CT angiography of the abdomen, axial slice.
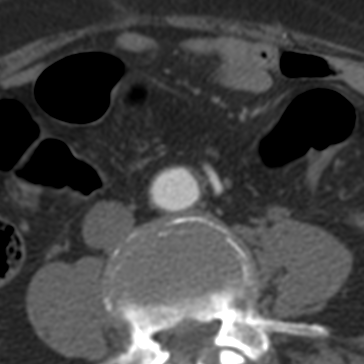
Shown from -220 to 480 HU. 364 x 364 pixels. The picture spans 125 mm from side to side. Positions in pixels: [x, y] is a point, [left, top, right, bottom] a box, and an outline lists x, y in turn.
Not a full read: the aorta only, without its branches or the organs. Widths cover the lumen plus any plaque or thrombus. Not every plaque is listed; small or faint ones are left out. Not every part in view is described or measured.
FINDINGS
Abdominal aorta [153, 168, 201, 210]: not aneurysmal, dissected or narrowed, 18 x 15 mm.
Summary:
No aneurysm, dissection or stenosis here.